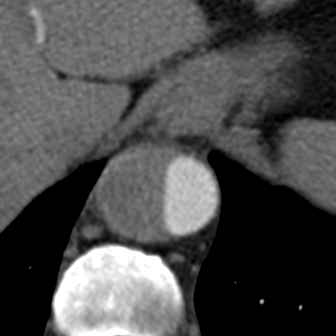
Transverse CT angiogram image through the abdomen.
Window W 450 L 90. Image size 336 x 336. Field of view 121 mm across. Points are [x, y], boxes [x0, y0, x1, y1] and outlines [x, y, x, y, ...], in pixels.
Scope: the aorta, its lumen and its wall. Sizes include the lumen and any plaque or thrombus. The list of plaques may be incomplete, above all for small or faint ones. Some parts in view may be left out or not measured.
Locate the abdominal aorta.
Outline [145, 145, 157, 145, 182, 156, 192, 156, 211, 173, 216, 184, 216, 207, 214, 214, 196, 231, 138, 240, 116, 231, 102, 214, 99, 189, 104, 173, 117, 158].
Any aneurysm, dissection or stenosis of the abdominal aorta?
Dissected segment.
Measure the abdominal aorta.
43 x 34 mm.
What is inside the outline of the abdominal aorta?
True lumen: outline [180, 155, 192, 156, 211, 173, 216, 184, 216, 207, 214, 214, 201, 227, 184, 235, 174, 235, 164, 228, 162, 195, 167, 164], along the left wall, near 190 HU. Non-calcified plaque or thrombus: outline [145, 145, 164, 147, 173, 150, 176, 155, 166, 164, 163, 176, 161, 220, 166, 234, 138, 240, 122, 235, 108, 223, 100, 208, 99, 189, 104, 173, 117, 158], along the right wall.